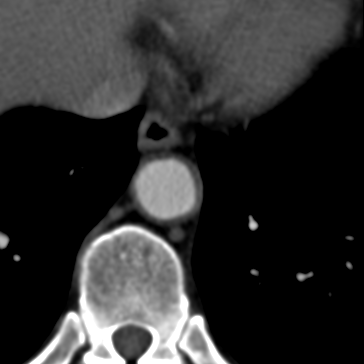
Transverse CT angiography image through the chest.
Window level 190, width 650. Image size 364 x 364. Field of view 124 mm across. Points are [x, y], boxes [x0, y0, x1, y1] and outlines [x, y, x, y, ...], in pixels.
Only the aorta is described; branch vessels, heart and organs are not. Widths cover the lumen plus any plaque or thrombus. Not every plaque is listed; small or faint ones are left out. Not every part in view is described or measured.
Aorta:
Descending thoracic aorta [135, 154, 199, 218]: single lumen, without aneurysm or stenosis, measuring 22 by 22 mm.
IMPRESSION
No aneurysm, dissection or stenosis here.